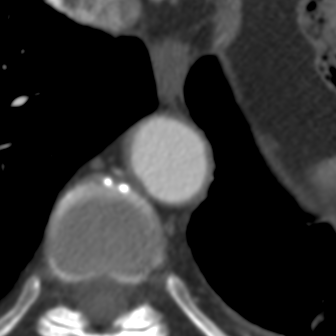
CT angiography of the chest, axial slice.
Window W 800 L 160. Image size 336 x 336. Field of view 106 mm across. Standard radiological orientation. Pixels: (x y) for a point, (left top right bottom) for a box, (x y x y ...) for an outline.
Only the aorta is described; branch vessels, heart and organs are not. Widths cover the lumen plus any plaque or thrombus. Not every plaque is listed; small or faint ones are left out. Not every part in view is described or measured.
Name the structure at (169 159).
Contrast-filled lumen of the descending thoracic aorta.
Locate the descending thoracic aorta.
Outline (158 113 170 113 186 120 211 150 211 180 190 201 157 201 140 186 127 166 127 138 142 120).
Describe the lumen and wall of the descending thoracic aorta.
Contrast-filled lumen: near 310 HU.
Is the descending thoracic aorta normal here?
Single lumen, without aneurysm or stenosis.
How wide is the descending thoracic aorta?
30 x 25 mm.